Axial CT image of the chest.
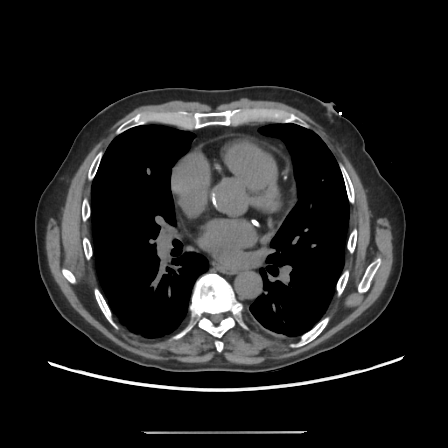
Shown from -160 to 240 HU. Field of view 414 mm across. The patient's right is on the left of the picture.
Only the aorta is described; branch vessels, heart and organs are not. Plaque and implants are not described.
Aortic parts shown: proximal ascending aorta and descending aorta.
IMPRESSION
This is an unenhanced scan. The aortic blood measures about 50 HU. No aortic aneurysm.